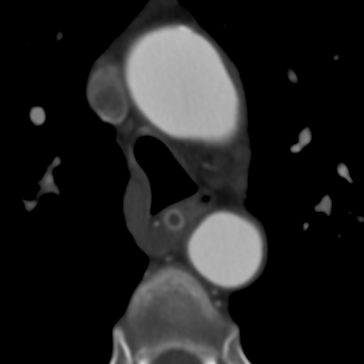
Axial CT angiogram image of the chest.
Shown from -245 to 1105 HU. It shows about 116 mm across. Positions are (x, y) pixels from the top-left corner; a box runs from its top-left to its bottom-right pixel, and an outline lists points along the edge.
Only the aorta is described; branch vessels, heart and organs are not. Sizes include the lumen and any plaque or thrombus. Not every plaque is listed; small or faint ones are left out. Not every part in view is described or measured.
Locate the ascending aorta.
(125, 23)-(239, 142).
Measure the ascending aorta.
Short axis about 32 mm (oblique cut).
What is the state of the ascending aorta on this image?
No aneurysm, dissection or stenosis.
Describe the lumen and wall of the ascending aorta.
Contrast-filled lumen: about 660 HU.
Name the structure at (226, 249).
Contrast-filled lumen of the descending thoracic aorta.
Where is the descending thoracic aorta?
(188, 212)-(262, 286).
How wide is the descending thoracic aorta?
25 x 23 mm.
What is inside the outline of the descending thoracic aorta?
Contrast-filled lumen: near 680 HU.
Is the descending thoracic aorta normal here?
Single lumen, without aneurysm or stenosis.